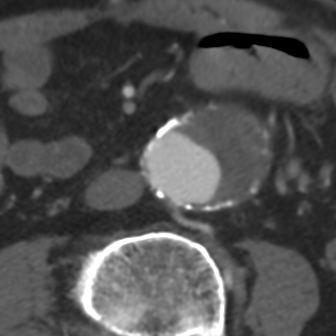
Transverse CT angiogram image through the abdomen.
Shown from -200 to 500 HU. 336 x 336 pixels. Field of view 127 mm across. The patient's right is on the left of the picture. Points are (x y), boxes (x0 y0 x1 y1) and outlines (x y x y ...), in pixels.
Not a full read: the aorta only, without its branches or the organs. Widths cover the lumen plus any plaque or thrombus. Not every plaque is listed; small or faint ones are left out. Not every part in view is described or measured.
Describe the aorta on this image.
[{"segment": "abdominal aorta", "location": "(137 109 265 209)", "finding": "aneurysmal dilatation", "size": "short axis about 38 mm (oblique cut)", "patent lumen": "outline (167 131 184 134 206 148 216 159 218 186 209 200 198 197 194 202 186 199 171 202 165 189 153 186 143 174 148 170 142 164 145 151 150 150 152 142), on the right posterior side", "non-calcified wall material": "outline (200 109 238 111 253 122 255 135 264 137 265 165 260 181 234 207 216 208 220 201 213 197 219 186 220 168 215 156 184 133 171 129 180 120 184 122 185 115), on the left side, about 40 HU", "calcified plaque": "(160 194), along the right posterior wall; (161 131), along the right anterior wall"}]